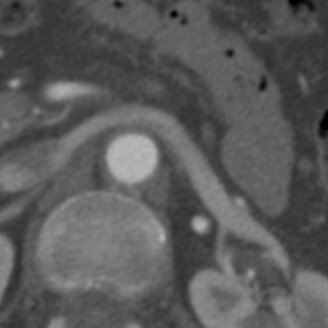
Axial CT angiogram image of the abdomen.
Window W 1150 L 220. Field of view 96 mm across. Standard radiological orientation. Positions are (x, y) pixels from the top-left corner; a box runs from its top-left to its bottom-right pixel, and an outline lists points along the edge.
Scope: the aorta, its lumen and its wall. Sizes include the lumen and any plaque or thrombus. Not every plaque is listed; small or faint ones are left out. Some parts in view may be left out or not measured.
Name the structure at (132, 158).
Lumen of the abdominal aorta.
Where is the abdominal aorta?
Outline (122, 135) (143, 135) (155, 144) (155, 168) (141, 182) (119, 184) (103, 172) (105, 147).
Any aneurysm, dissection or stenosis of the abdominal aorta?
No aneurysm, dissection or stenosis.
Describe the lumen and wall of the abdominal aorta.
Lumen: near 440 HU.
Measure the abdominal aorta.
17 x 15 mm.